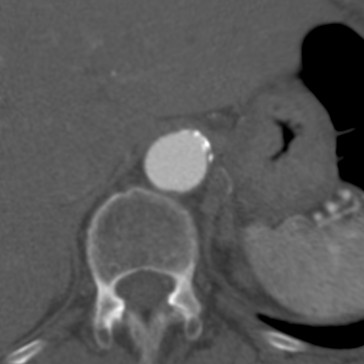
CT angiography of the aorta, axial slice.
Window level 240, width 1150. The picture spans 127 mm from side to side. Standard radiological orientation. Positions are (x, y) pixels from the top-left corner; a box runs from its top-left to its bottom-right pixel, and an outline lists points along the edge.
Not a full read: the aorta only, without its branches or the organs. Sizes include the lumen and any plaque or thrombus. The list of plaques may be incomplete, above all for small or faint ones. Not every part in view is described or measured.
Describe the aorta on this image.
Aorta outline (170, 125) (197, 126) (210, 138) (214, 152) (210, 177) (202, 187) (186, 195) (171, 195) (155, 187) (143, 167) (147, 142) (155, 132): not aneurysmal, dissected or narrowed, diameter about 25 mm. Contrast-filled lumen: (176, 162). Non-calcified plaque or thrombus: outline (170, 125) (180, 125) (181, 129) (151, 141) (155, 132), on the right anterior side, about 100 HU. Calcified plaque: (206, 144), on the left anterior side.